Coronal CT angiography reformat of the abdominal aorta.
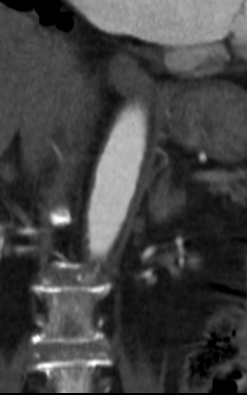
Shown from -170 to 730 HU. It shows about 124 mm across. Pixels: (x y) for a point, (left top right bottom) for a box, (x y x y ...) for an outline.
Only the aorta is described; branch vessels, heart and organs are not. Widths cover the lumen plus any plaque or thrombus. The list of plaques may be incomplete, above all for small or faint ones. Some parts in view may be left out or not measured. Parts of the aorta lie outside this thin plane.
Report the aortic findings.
Aorta from the diaphragm to the abdominal part outline (125 102 149 102 144 111 152 126 145 133 135 190 115 237 119 240 112 242 116 246 109 248 113 251 104 257 107 265 103 269 88 269 82 252 89 248 83 245 89 243 87 213 95 171): single lumen, without aneurysm or stenosis, greatest width here about 21 mm. Non-calcified wall material: outline (86 250 89 250 94 257 103 257 107 265 103 269 88 269 85 266 87 257 83 254), about 100 HU.